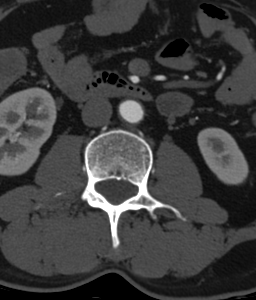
Transverse CT angiography image through the abdomen.
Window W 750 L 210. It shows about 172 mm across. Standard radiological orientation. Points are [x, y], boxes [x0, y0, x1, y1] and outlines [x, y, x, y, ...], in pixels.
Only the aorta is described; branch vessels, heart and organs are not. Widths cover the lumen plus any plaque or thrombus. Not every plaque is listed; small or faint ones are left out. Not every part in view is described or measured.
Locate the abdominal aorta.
[117, 97, 145, 125].
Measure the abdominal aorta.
About 20 mm across.
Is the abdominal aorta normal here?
No aneurysm, dissection or stenosis.
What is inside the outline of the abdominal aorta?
Patent lumen: outline [128, 100, 139, 104, 142, 110, 141, 118, 135, 122, 126, 120, 119, 110, 120, 105].